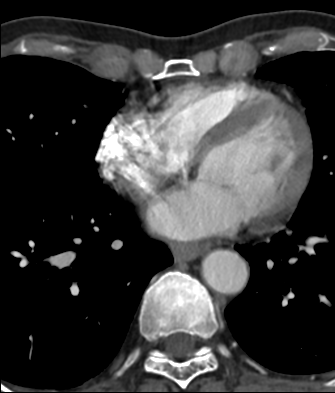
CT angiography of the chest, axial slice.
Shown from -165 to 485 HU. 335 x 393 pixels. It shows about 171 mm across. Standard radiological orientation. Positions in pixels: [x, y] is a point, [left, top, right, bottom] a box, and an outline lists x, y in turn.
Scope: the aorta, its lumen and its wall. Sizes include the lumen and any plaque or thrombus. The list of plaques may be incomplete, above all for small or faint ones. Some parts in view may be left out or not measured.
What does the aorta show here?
Descending thoracic aorta: [203, 252, 245, 291]
- finding: not aneurysmal, dissected or narrowed
- size: diameter about 22 mm
- patent lumen: about 270 HU